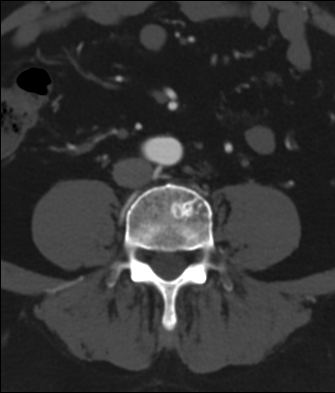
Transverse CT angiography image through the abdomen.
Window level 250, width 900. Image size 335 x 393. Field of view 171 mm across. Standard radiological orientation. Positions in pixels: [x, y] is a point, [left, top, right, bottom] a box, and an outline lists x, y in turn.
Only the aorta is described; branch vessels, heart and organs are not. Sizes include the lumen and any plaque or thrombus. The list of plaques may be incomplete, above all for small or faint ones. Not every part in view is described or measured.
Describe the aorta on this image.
Abdominal aorta outline [157, 136, 173, 138, 180, 143, 181, 156, 174, 163, 159, 164, 145, 156, 144, 144]: single lumen, without aneurysm or stenosis, about 15 mm wide, cut at a slant.